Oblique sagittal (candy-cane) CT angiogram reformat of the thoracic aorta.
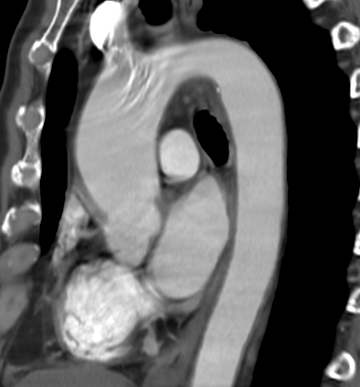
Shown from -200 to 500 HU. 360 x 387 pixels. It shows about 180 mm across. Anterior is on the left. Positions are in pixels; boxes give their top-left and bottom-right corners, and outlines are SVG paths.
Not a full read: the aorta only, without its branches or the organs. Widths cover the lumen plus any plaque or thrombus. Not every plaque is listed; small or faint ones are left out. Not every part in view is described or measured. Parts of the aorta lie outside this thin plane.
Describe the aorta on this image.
Aorta from the ascending part to the diaphragm outline M205 40H227L255 56L275 88L281 123L278 241L230 386H193L200 333L218 304L237 234V146L216 80L188 74L164 104L154 136L157 189H87L77 159L82 115L108 63Z: borderline calibre in the ascending part; not dissected or narrowed, greatest width here about 38 mm.